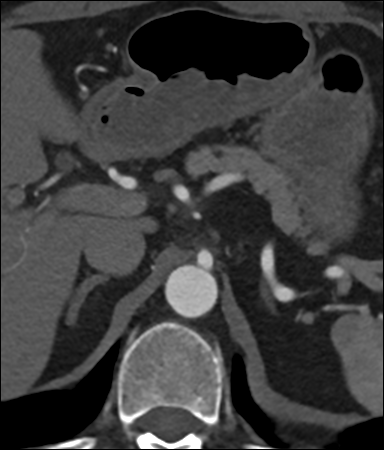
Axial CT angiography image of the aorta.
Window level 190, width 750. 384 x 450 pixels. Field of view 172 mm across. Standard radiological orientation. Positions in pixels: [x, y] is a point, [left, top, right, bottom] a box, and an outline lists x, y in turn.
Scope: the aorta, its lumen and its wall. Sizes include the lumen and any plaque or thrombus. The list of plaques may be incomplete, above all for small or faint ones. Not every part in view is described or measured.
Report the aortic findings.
[{"segment": "aorta", "location": "outline [196, 266, 203, 266, 213, 279, 215, 299, 210, 307, 200, 314, 184, 315, 168, 300, 167, 285, 171, 275, 178, 269]", "finding": "single lumen, without aneurysm or stenosis", "size": "measuring 23 by 22 mm", "patent lumen": "about 330 HU"}]